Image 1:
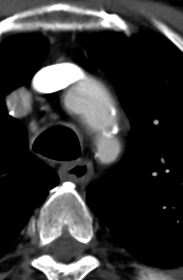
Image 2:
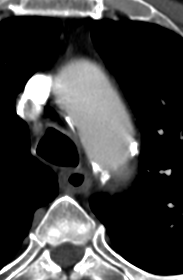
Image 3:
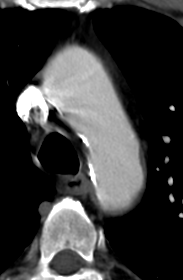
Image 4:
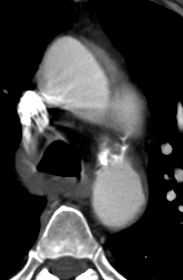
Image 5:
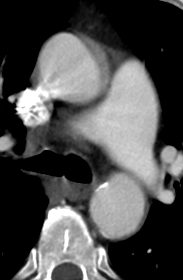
Axial CT angiography series of the aorta from top to bottom.
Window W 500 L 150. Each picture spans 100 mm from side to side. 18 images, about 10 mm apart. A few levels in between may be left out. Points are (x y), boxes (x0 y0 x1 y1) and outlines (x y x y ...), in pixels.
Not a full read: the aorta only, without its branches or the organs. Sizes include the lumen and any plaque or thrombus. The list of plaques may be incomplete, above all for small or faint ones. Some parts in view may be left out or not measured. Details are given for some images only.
Image 4. Ascending aorta (41 38 109 114): no dissection or stenosis seen; the true width is hard to judge on this cut, about 33 mm wide, cut at a slant. Descending aorta (93 146 142 225): no aneurysm, dissection or stenosis, about 27 mm wide, cut at a slant. Wall calcification: (104 161), on the anterior side; (123 148), along the anterior wall.
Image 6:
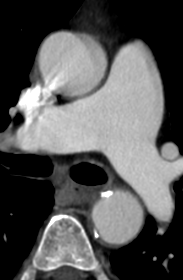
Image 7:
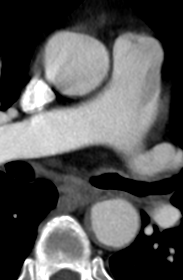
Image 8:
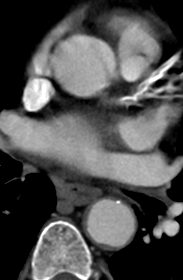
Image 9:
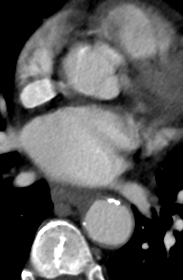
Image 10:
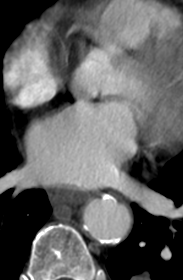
Image 6. Ascending aorta (40 33 104 97): slightly wide (borderline), with no dissection or stenosis, diameter about 36 mm. Descending aorta (90 190 141 243): no aneurysm, dissection or stenosis, 30 x 28 mm. Wall calcification: (96 235), on the right posterior side; (106 194), along the right anterior wall.
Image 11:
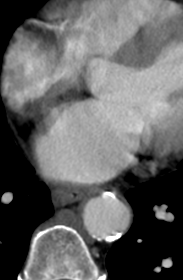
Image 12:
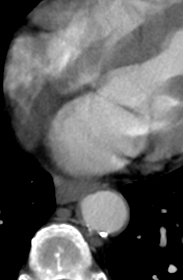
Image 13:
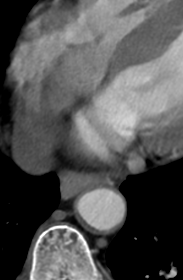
Image 11. Descending aorta (84 192 128 243): single lumen, without aneurysm or stenosis, 28 x 24 mm. Wall calcification: (110 194), along the anterior wall; (112 238), along the posterior wall.
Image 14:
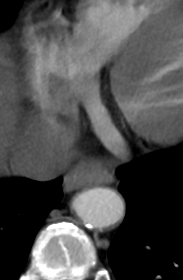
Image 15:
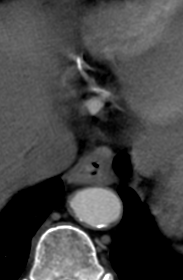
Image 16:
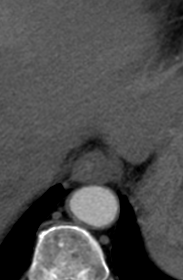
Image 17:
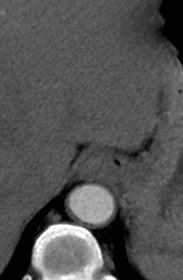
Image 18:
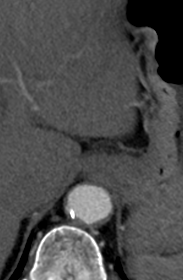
Image 16. Aorta (71 187 116 225): single lumen, without aneurysm or stenosis, measuring 26 by 21 mm.
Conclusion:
Borderline calibre of the ascending aorta, seen from images 5 to 6. No dissection or stenosis on these images. Atherosclerosis, with calcified and non-calcified wall material.